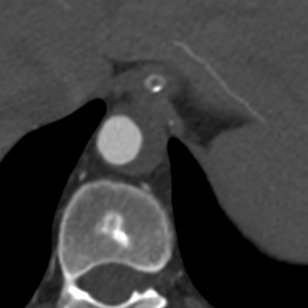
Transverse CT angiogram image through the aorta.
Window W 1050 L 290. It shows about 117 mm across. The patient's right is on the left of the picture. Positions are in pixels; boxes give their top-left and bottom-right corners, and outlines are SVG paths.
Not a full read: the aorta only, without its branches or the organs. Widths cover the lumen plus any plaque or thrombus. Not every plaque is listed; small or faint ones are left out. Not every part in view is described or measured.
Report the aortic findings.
Aorta x1=97 y1=103 x2=166 y2=173: dissected, with a true and a false lumen, 27 x 25 mm. True lumen: (x=119, y=140), along the right wall. False lumen: (x=153, y=143), along the left wall, near 40 HU.